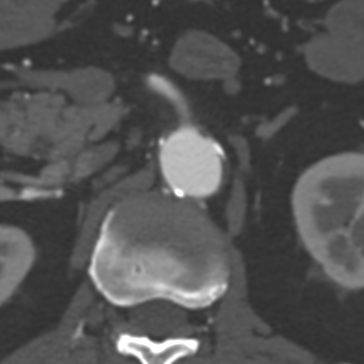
CT angiography of the abdomen, axial slice.
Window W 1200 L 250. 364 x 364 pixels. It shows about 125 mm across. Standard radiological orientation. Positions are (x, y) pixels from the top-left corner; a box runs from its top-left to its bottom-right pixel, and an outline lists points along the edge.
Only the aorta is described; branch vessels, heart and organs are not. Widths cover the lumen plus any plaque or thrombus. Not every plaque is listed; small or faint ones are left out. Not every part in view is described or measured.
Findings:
Abdominal aorta (160, 126)-(221, 197): single lumen, without aneurysm or stenosis, short axis about 19 mm (oblique cut). Lumen: about 530 HU.
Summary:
No aneurysm, dissection or stenosis here.